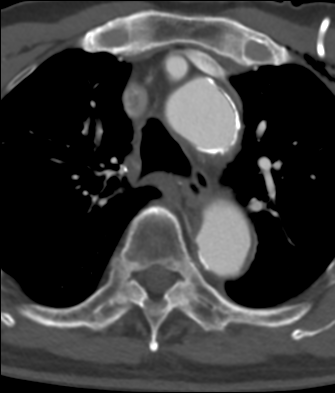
Transverse CT angiography image through the chest.
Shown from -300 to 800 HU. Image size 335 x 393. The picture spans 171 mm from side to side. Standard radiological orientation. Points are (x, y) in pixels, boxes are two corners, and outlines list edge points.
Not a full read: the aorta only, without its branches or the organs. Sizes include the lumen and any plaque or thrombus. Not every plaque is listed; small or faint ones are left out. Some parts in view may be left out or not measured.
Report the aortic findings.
Ascending aorta outline (202, 75) (210, 76) (215, 84) (230, 97) (237, 110) (240, 133) (230, 150) (222, 156) (211, 156) (194, 150) (187, 140) (172, 128) (166, 116) (166, 103) (169, 97) (178, 88): no aneurysm, dissection or stenosis, short axis about 33 mm (oblique cut). Calcified plaque: (237, 124), on the left posterior side.
Descending thoracic aorta outline (217, 200) (225, 200) (235, 206) (253, 233) (252, 257) (236, 274) (219, 275) (207, 271) (199, 262) (194, 248) (191, 228) (199, 222) (203, 211): wider than usual, about 31 mm wide, cut at a slant. Non-calcified plaque or thrombus: (250, 254), on the left posterior side. Calcified plaque: (202, 260), along the right posterior wall.